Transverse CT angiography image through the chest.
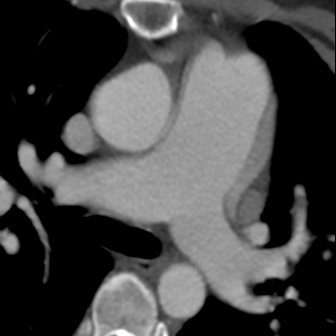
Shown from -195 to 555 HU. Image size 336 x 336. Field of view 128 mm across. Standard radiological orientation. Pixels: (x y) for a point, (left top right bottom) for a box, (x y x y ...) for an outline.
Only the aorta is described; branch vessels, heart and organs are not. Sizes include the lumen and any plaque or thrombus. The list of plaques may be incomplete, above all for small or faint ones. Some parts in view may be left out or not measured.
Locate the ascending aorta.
(94 64 170 149).
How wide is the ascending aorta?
34 x 29 mm.
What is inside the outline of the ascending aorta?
Lumen: near 290 HU.
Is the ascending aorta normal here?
Not aneurysmal, dissected or narrowed.
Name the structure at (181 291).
Lumen of the descending thoracic aorta.
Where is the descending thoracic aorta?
(161 265 204 315).
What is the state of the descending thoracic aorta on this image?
Unremarkable.
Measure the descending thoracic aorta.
20 x 17 mm.
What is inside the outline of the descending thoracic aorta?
Lumen: about 290 HU.